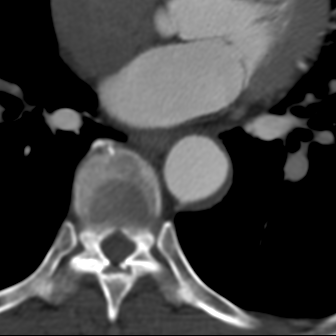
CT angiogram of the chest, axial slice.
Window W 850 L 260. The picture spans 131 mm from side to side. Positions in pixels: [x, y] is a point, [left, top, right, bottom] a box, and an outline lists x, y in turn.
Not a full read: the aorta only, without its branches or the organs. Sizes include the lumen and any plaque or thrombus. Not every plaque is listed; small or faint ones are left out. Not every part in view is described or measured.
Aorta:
Descending aorta outline [187, 139, 209, 141, 224, 156, 229, 168, 222, 193, 199, 206, 178, 199, 169, 188, 166, 176, 171, 152]: single lumen, without aneurysm or stenosis, measuring 26 by 24 mm. Non-calcified wall material: outline [222, 182, 225, 187, 218, 197, 199, 206, 186, 203, 187, 200, 207, 195], along the left posterior wall.
Impression:
No aneurysm, dissection or stenosis here. Atherosclerosis, with non-calcified plaque or thrombus.